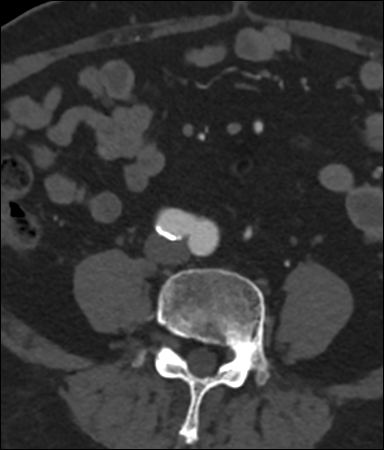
Axial CT angiography image of the abdomen.
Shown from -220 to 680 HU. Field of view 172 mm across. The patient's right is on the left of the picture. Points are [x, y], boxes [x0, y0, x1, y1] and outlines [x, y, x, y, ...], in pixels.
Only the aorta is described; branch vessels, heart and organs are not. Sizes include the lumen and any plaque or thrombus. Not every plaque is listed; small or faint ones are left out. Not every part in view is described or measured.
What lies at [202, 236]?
Contrast-filled lumen of the abdominal aorta.
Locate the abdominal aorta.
[165, 210, 216, 254].
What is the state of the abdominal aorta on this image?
No aneurysm, dissection or stenosis.
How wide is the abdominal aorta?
At or near the bifurcation, short axis about 13 mm.
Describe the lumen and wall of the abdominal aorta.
Contrast-filled lumen: near 340 HU. Wall calcification: [173, 236].